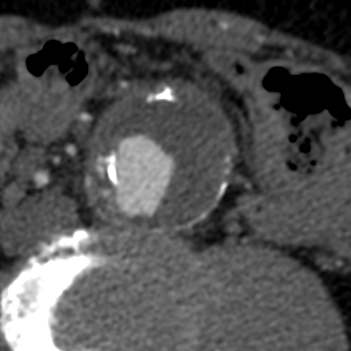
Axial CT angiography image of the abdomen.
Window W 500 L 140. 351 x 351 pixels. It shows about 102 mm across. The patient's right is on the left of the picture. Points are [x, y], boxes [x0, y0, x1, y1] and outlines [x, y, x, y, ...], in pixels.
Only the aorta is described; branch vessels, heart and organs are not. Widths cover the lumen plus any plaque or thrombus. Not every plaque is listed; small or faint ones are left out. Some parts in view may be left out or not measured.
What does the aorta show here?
Abdominal aorta [85, 83, 233, 231]: aneurysmal, measuring 46 by 40 mm. Contrast-filled lumen: [143, 176], on the right posterior side, about 220 HU. Non-calcified wall material: [194, 133]. Wall calcification: [112, 173], on the right side; [165, 95], on the anterior side.